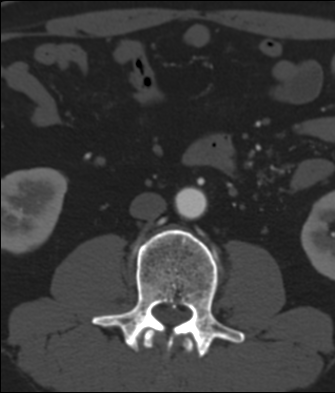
Transverse CT angiography image through the abdomen.
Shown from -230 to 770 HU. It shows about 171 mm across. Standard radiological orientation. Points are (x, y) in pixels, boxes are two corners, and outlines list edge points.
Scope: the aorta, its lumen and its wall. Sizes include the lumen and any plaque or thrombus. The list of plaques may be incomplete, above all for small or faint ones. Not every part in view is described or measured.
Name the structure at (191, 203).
Contrast-filled lumen of the abdominal aorta.
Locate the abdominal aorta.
(176, 189)-(206, 218).
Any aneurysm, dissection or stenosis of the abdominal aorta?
Single lumen, without aneurysm or stenosis.
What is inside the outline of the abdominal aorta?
Contrast-filled lumen: about 390 HU.
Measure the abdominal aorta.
16 x 15 mm.